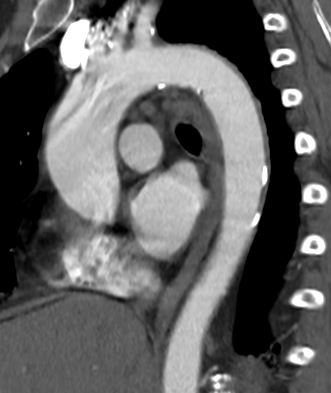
Oblique sagittal (candy-cane) CT angiography reformat of the thoracic aorta.
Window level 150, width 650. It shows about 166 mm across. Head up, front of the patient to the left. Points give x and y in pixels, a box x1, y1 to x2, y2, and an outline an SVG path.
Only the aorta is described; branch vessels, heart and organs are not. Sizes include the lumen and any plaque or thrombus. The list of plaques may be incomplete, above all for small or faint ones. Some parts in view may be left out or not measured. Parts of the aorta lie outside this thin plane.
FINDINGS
Aorta from the ascending part to the diaphragm outline M137 39L221 59L248 90L261 130L267 173L260 215L200 335L195 392H165L164 382L170 342L224 230V143L211 109L185 83L133 96L113 134L117 181H55L47 161L51 123L84 55L120 42L121 49H131Z: not aneurysmal, dissected or narrowed, greatest width here about 32 mm. Wall calcification: (x=161, y=86); (x=256, y=219); (x=265, y=175).
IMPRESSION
No aneurysm, dissection or stenosis here. Atherosclerosis, with aortic wall calcification.